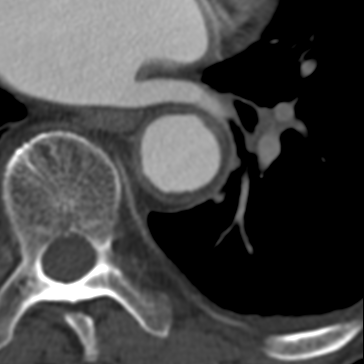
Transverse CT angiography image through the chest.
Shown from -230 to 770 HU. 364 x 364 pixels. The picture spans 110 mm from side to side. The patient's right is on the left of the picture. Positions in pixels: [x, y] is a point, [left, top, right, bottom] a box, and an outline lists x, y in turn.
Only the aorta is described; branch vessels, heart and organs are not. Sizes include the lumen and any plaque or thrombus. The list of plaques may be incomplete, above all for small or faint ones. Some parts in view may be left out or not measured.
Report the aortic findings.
Descending aorta: [134, 109, 224, 199]
- finding: single lumen, without aneurysm or stenosis
- size: 27 x 27 mm
- patent lumen: [179, 153], near 430 HU
- non-calcified wall material: [179, 195], on the posterior side, near 40 HU